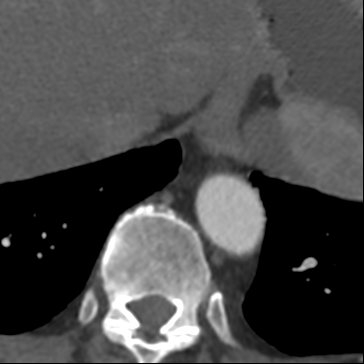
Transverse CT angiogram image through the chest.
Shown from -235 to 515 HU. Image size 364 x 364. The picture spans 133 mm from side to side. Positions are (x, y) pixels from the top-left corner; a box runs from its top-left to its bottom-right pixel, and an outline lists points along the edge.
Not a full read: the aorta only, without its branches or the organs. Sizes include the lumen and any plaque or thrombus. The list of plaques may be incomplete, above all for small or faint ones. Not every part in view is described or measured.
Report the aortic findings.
[{"segment": "descending thoracic aorta", "location": "(199, 178)-(260, 249)", "finding": "no aneurysm, dissection or stenosis", "size": "short axis about 22 mm (oblique cut)"}]